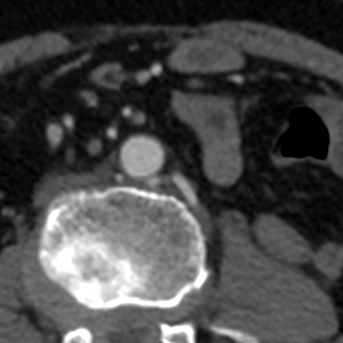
CT angiography of the abdomen, axial slice.
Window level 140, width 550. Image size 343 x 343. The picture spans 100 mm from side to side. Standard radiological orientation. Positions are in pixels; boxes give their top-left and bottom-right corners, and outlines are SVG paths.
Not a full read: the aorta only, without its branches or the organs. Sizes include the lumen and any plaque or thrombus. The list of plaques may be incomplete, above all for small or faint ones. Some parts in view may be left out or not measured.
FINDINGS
Abdominal aorta outline M129 139H150L160 149V165L152 173L132 175L124 167L122 149Z: single lumen, without aneurysm or stenosis, about 11 mm across.
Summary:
No aneurysm, dissection or stenosis here.